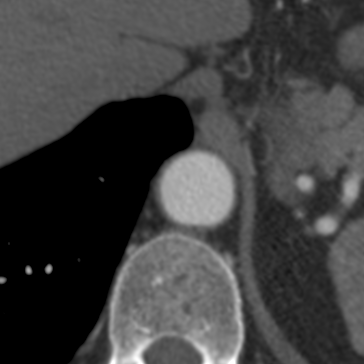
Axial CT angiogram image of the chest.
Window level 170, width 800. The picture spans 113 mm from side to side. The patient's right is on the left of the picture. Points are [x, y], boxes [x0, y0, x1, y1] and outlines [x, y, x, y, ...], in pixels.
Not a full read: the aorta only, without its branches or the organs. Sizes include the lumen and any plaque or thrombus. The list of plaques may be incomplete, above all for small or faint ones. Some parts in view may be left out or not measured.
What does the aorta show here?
[{"segment": "descending aorta", "location": "[155, 153, 233, 232]", "finding": "no aneurysm, dissection or stenosis", "size": "about 25 mm across", "non-calcified wall material": "[191, 228], on the posterior side"}]